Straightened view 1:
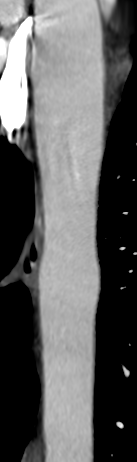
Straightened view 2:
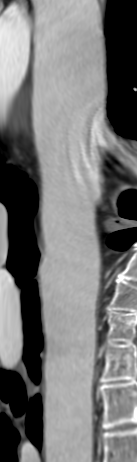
CT angiogram: the aorta straightened along its center line, two perpendicular views.
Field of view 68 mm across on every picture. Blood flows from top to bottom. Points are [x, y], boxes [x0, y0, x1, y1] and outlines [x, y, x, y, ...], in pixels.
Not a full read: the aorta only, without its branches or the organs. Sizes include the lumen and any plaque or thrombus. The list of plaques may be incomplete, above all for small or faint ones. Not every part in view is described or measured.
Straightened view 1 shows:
Aorta from the ascending part to the descending thoracic part [32, 0, 103, 461]: single lumen, without aneurysm or stenosis, up to about 34 mm wide on this picture.
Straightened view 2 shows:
Aorta from the ascending part to the descending thoracic part [33, 0, 107, 461]: slightly wide in the ascending part (borderline), with no dissection or stenosis, up to about 35 mm wide on this picture.
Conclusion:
Borderline calibre of the ascending aorta.